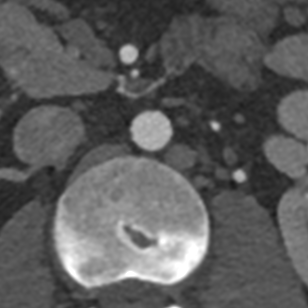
CT angiography of the abdomen, axial slice.
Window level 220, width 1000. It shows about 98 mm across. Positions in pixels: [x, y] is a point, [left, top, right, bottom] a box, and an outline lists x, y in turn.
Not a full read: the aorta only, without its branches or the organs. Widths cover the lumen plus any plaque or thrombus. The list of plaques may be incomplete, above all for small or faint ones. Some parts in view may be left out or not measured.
Aorta:
Abdominal aorta [132, 113, 169, 148]: unremarkable, measuring 13 by 12 mm.
Summary:
Normal aorta here.